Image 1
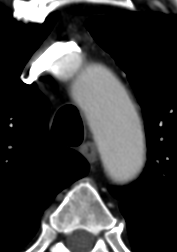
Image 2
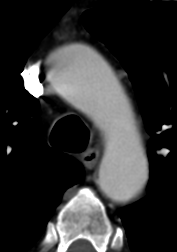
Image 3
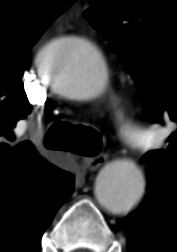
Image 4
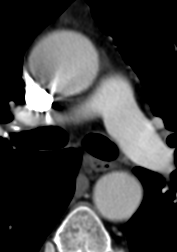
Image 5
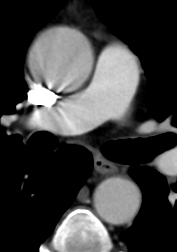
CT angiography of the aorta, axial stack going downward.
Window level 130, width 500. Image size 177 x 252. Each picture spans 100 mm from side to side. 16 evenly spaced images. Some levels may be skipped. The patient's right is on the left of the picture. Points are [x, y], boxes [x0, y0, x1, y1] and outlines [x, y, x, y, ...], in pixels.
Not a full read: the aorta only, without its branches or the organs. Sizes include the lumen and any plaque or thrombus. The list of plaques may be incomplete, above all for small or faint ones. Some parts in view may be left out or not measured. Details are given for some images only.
Image 2. Aortic arch outline [70, 46, 84, 46, 95, 53, 110, 69, 128, 103, 138, 143, 145, 160, 145, 179, 128, 199, 119, 200, 110, 197, 99, 184, 100, 168, 107, 147, 105, 131, 91, 115, 55, 91, 52, 88, 52, 83, 47, 78, 49, 62, 54, 56]: not aneurysmal, dissected or narrowed, seen along its length, about 30 mm in width.
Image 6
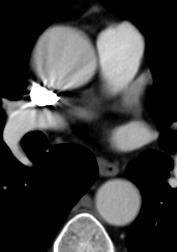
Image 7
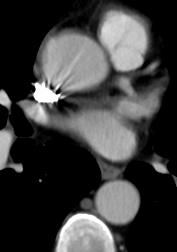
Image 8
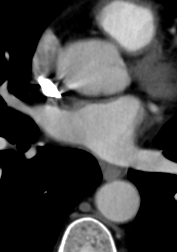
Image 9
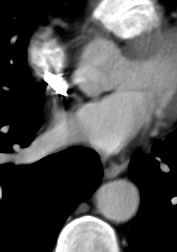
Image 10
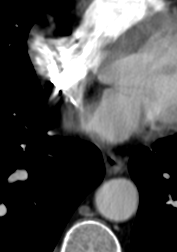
Image 7. Ascending aorta [43, 35, 105, 89]: no dissection or stenosis seen; the true width is hard to judge on this cut, about 31 mm wide, cut at a slant. Descending thoracic aorta [98, 182, 137, 221]: no aneurysm, dissection or stenosis, 23 x 23 mm.
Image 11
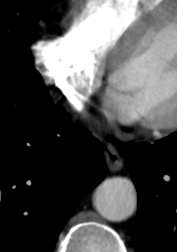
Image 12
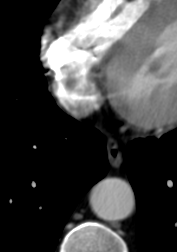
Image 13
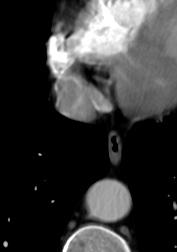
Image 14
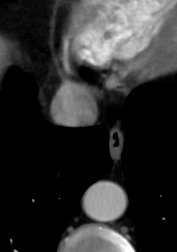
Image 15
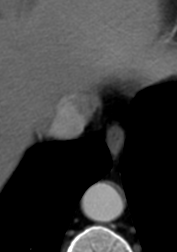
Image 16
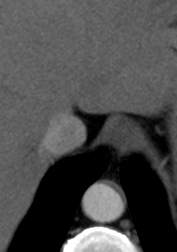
Image 15. Aorta [85, 183, 123, 220]: single lumen, without aneurysm or stenosis, diameter about 22 mm. Non-calcified wall material: [118, 190], along the left anterior wall.
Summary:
Borderline calibre of the ascending aorta, seen from images 4 to 5. No dissection or stenosis on these images. Atherosclerosis, with non-calcified plaque or thrombus.